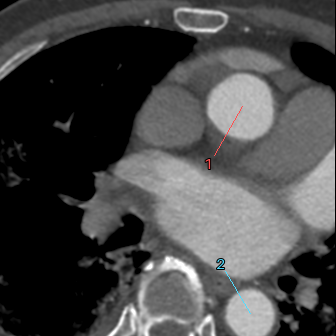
CT angiography of the chest, axial slice.
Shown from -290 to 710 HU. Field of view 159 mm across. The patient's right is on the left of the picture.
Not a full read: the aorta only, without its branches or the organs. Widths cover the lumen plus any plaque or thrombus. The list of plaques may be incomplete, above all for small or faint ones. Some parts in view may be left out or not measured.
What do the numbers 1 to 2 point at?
1. Contrast-filled lumen of the proximal ascending aorta.
2. Contrast-filled lumen of the descending aorta.
No aneurysm, dissection or stenosis here.